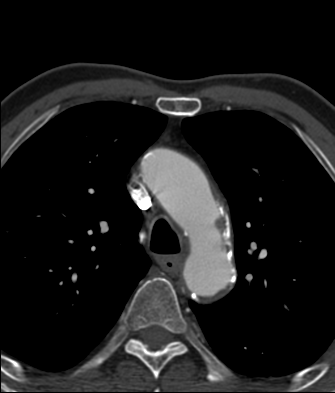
CT angiogram of the upper chest, axial slice.
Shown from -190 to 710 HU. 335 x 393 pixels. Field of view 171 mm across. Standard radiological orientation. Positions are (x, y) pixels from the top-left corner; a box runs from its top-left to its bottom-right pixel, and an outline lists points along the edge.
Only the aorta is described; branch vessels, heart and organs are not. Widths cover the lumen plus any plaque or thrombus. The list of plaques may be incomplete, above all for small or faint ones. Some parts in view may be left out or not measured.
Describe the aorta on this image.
Aortic arch outline (154, 149) (168, 149) (194, 162) (230, 221) (235, 236) (231, 255) (235, 280) (232, 289) (217, 300) (201, 302) (182, 290) (191, 242) (152, 190) (139, 180) (140, 160): wall partly thickened by non-enhancing material, cut lengthwise, about 26 mm wide. Lumen: about 380 HU. Wall thickening: (186, 291); outline (225, 286) (230, 291) (219, 299) (202, 301) (202, 296) (212, 296); outline (220, 215) (224, 219) (222, 231) (215, 227) (215, 220). Calcified plaque: (147, 155); (186, 233); (193, 295); (227, 234); (229, 254); (233, 279).